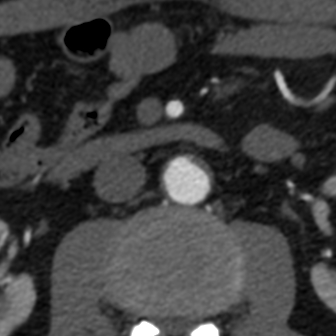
Axial CT angiography image of the abdomen.
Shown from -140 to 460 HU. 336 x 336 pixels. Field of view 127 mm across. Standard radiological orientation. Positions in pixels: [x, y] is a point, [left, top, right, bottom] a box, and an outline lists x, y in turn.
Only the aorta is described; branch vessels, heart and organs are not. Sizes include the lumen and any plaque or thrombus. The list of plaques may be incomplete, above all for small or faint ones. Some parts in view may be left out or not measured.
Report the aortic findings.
Abdominal aorta [161, 154, 211, 205]: single lumen, without aneurysm or stenosis, diameter about 19 mm. Contrast-filled lumen: outline [179, 156, 188, 158, 208, 176, 208, 190, 202, 200, 180, 203, 168, 194, 164, 173, 170, 162], about 310 HU. Non-calcified plaque or thrombus: outline [189, 154, 200, 158, 211, 172, 207, 174, 191, 162], on the left anterior side, about 60 HU.